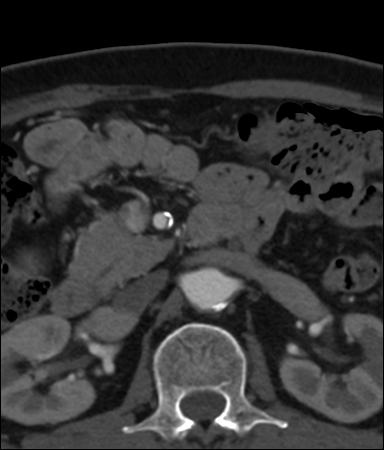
Axial CT angiogram image of the abdomen.
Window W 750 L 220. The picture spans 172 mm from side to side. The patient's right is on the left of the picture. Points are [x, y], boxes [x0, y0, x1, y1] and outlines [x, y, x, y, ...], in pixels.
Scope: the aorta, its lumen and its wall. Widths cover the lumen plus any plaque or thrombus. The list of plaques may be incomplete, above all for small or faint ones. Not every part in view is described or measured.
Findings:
Abdominal aorta outline [204, 269, 218, 270, 234, 280, 234, 290, 225, 299, 225, 305, 221, 309, 201, 308, 188, 298, 189, 275]: no aneurysm, dissection or stenosis, 21 x 18 mm. Calcified plaque: [218, 306], on the left posterior side.
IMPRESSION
No aneurysm, dissection or stenosis here. Atherosclerosis, with aortic wall calcification.